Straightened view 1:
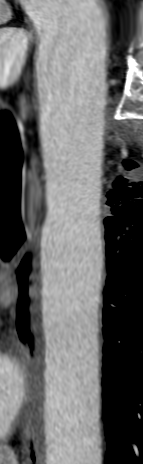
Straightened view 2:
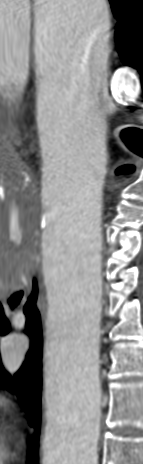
Straightened (curved planar) CT angiogram reformats of the aorta in two planes at right angles.
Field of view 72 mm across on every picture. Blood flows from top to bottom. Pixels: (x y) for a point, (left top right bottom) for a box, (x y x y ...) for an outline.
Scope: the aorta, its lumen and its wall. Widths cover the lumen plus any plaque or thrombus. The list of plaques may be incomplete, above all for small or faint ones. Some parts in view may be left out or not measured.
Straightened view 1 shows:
Aorta from the ascending part to the descending thoracic part (26 0 106 463): mild dilatation in the descending part, greatest width here about 34 mm. Non-calcified plaque or thrombus: (99 326).
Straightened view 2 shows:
Aorta from the ascending part to the descending thoracic part (34 0 111 463): wider than usual in the descending part. Non-calcified plaque or thrombus: (44 305). Calcified plaque: (43 224).
Conclusion:
Mild dilatation of the descending aorta. Atherosclerosis, with calcified plaque and non-calcified plaque or thrombus.